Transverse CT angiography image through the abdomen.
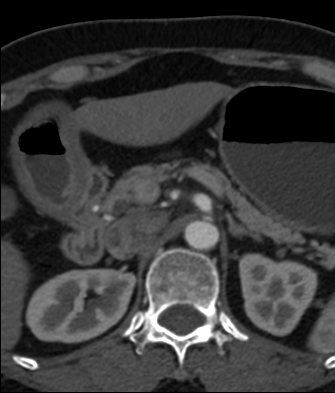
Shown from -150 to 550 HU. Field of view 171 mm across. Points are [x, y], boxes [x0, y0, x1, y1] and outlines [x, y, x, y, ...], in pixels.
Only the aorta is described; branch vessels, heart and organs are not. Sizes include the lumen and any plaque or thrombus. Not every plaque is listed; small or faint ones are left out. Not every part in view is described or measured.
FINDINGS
Abdominal aorta outline [194, 221, 208, 221, 216, 229, 218, 237, 213, 245, 207, 248, 195, 248, 187, 241, 186, 227]: unremarkable, 17 x 14 mm.
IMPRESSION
Normal aorta here.